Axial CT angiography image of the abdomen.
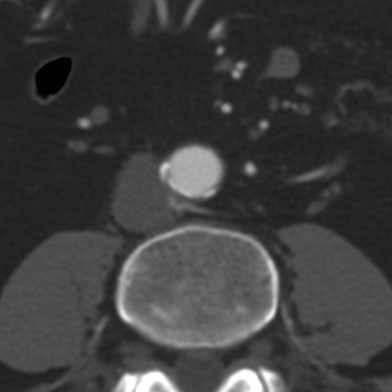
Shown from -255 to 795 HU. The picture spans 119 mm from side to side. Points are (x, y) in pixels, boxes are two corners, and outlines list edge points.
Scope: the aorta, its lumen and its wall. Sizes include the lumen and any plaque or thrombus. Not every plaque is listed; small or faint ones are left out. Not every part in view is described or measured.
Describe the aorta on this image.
Abdominal aorta: (161, 147)-(219, 197)
- finding: single lumen, without aneurysm or stenosis
- size: 18 x 16 mm
- contrast-filled lumen: about 450 HU